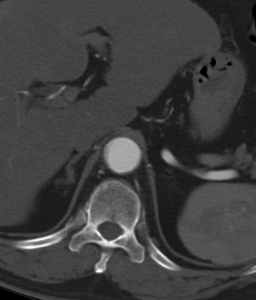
Transverse CT angiography image through the aorta.
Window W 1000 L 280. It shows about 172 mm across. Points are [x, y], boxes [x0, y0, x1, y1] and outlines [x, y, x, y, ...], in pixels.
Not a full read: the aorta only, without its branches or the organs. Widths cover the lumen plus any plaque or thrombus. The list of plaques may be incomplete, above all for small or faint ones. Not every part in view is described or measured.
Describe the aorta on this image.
Aorta: [105, 138, 140, 172]
- finding: single lumen, without aneurysm or stenosis
- size: measuring 24 by 24 mm